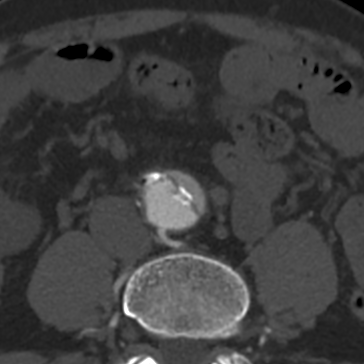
Axial CT angiography image of the abdomen.
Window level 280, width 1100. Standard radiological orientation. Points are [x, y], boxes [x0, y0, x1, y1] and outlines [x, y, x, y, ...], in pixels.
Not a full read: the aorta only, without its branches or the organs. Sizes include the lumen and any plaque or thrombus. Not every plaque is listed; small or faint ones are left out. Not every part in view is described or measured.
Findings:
Abdominal aorta [129, 171, 204, 232]: dissected, with a true and a false lumen. True lumen: outline [161, 179, 174, 184, 179, 193, 174, 198, 181, 200, 197, 217, 191, 226, 159, 232, 147, 220, 143, 187], on the posterior side. False lumen: outline [170, 171, 179, 171, 198, 184, 203, 195, 200, 200, 204, 201, 201, 214, 193, 203, 195, 194, 175, 180, 170, 180], on the left anterior side, near 240 HU. Wall calcification: [156, 176], along the right anterior wall; [183, 191], on the left anterior side.
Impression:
Dissection of the abdominal aorta. Calcified plaque.